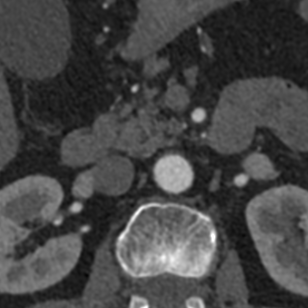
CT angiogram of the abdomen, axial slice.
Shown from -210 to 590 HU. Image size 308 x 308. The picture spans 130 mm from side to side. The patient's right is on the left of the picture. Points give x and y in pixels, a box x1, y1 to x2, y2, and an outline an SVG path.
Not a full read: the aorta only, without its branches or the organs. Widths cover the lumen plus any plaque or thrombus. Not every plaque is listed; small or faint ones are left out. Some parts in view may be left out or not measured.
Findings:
Abdominal aorta x1=155 y1=156 x2=192 y2=191: not aneurysmal, dissected or narrowed, measuring 16 by 15 mm.
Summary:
No aneurysm, dissection or stenosis here.